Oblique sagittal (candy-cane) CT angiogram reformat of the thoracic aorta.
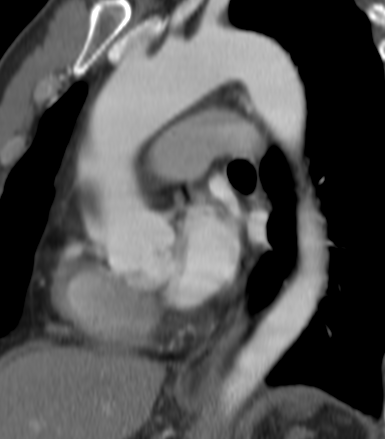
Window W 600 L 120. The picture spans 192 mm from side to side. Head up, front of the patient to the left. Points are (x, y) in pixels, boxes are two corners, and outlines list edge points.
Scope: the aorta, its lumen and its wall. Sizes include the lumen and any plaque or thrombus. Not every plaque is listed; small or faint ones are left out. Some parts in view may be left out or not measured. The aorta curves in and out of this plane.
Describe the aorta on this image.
Aorta from the ascending part to the descending thoracic part (80, 16)-(327, 412): slightly wide in the ascending part (borderline), with no dissection or stenosis, greatest width here about 35 mm. Non-calcified wall material: (298, 158); (301, 258); (306, 197).